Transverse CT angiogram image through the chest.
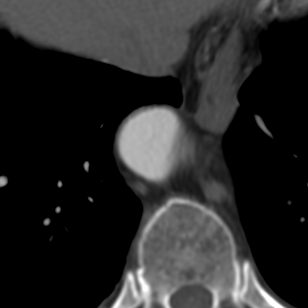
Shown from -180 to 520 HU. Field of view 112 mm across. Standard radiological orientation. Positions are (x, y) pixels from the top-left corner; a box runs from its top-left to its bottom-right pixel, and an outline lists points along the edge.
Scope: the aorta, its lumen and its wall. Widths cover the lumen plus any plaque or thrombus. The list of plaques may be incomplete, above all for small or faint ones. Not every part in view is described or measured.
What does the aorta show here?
Descending thoracic aorta: outline (154, 109) (167, 110) (175, 116) (175, 133) (166, 171) (160, 177) (147, 177) (125, 161) (121, 153) (121, 133) (132, 118)
- finding: single lumen, without aneurysm or stenosis
- size: short axis about 20 mm (oblique cut)